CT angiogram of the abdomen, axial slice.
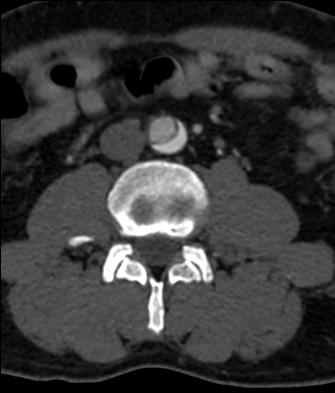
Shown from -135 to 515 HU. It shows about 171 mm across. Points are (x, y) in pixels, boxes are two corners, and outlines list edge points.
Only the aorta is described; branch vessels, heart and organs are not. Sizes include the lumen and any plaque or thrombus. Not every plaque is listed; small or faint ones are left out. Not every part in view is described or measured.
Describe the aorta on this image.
[{"segment": "abdominal aorta", "location": "(149, 118)-(186, 152)", "finding": "dissection, with two lumens", "size": "diameter about 19 mm", "true lumen": "outline (160, 118) (172, 119) (175, 133) (169, 137) (169, 142) (157, 142) (149, 136) (151, 124), on the right anterior side, near 210 HU", "false lumen": "outline (179, 122) (184, 127) (186, 134) (184, 144) (173, 152) (156, 150) (152, 145) (169, 143) (176, 135), on the left posterior side, near 320 HU"}]